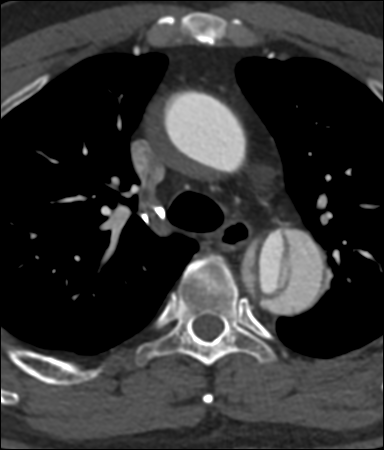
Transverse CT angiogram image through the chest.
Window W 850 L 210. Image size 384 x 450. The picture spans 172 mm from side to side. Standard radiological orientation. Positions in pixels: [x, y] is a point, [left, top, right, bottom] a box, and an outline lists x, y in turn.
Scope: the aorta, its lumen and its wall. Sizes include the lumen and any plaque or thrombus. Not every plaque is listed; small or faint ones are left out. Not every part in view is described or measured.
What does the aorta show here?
Descending thoracic aorta [243, 228, 323, 314]: dissection, with two lumens, 39 x 35 mm. True lumen: outline [276, 230, 282, 232, 284, 239, 287, 287, 281, 284, 273, 293, 268, 294, 266, 289, 260, 287, 258, 261, 263, 243, 269, 234], on the right anterior side, near 420 HU. False lumen: outline [282, 228, 305, 233, 317, 246, 323, 263, 321, 292, 306, 308, 290, 314, 279, 314, 261, 305, 261, 300, 267, 299, 269, 306, 270, 300, 273, 300, 279, 291, 288, 293, 289, 244], on the left side, about 330 HU.